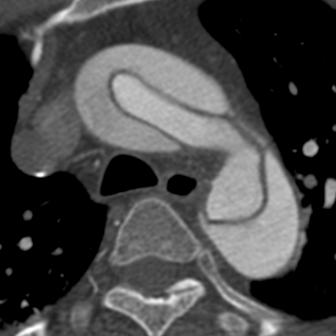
CT angiography of the upper chest, axial slice.
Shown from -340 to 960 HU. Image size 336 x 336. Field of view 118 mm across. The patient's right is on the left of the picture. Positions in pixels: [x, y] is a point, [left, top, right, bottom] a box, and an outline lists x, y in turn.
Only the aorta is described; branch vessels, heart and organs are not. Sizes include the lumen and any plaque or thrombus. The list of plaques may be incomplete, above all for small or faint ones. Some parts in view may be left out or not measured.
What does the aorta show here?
Aortic arch outline [115, 45, 148, 45, 194, 64, 220, 85, 234, 112, 274, 152, 293, 186, 300, 214, 299, 255, 292, 265, 272, 276, 248, 278, 225, 261, 200, 228, 199, 211, 208, 182, 223, 164, 217, 151, 127, 151, 102, 141, 82, 123, 75, 103, 77, 73, 96, 52]: dissected, with a true and a false lumen, cut lengthwise, about 37 mm wide. True lumen: [236, 192], near 530 HU. False lumen: [158, 69]; [262, 245].